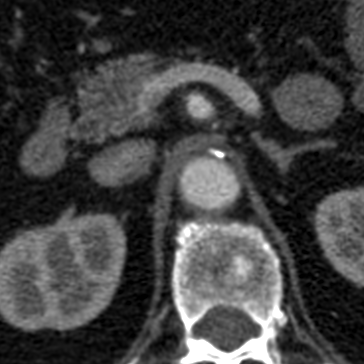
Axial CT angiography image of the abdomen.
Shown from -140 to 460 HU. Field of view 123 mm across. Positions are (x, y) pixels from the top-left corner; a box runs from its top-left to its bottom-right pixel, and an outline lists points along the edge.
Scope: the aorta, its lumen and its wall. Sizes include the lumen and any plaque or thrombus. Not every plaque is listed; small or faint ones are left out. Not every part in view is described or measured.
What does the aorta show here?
[{"segment": "abdominal aorta", "location": "outline (200, 146) (220, 146) (238, 170) (238, 191) (226, 205) (200, 207) (188, 201) (178, 185) (182, 166)", "finding": "single lumen, without aneurysm or stenosis", "size": "21 x 20 mm", "lumen": "outline (196, 158) (208, 158) (218, 166) (225, 165) (234, 174) (238, 191) (226, 205) (200, 207) (184, 197) (180, 178) (184, 168), about 250 HU", "non-calcified plaque or thrombus": "(200, 152), on the right anterior side, about 40 HU", "calcified plaque": "(219, 154), along the anterior wall"}]